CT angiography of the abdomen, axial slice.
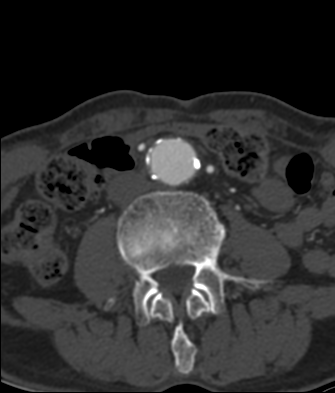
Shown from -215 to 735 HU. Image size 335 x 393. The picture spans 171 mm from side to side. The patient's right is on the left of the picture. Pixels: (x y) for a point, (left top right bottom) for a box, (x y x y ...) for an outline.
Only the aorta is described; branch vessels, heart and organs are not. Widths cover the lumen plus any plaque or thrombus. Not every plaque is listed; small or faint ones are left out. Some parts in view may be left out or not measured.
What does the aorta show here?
Abdominal aorta outline (166 135 181 136 189 140 201 159 197 176 180 186 160 184 152 180 144 168 144 155 149 144 160 136): aneurysmal, 30 x 27 mm. Patent lumen: (172 161). Non-calcified plaque or thrombus: (147 168), on the right side, about 110 HU. Wall calcification: (148 159), along the right wall; (154 176), along the right posterior wall; (159 141), on the right anterior side; (197 164), along the left wall.